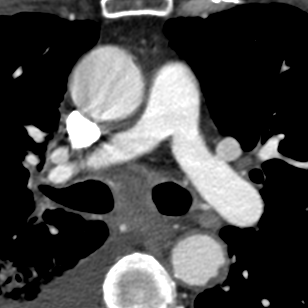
CT angiogram of the chest, axial slice.
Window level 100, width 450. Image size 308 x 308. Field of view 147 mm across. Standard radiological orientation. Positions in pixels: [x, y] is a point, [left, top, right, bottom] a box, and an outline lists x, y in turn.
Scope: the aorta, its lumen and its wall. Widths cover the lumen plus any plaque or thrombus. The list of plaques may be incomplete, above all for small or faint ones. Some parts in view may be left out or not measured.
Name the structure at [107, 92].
Patent lumen of the proximal ascending aorta.
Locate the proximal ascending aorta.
[72, 48, 142, 119].
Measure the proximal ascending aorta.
Diameter about 34 mm.
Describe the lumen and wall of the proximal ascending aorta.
Patent lumen: about 230 HU.
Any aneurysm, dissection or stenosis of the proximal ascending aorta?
No aneurysm, dissection or stenosis.
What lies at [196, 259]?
Patent lumen of the descending aorta.
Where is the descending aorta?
[173, 235, 226, 288].
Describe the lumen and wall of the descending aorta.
Patent lumen: about 220 HU. Non-calcified plaque or thrombus: [214, 279], on the left posterior side, near 40 HU.
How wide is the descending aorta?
Measuring 26 by 25 mm.
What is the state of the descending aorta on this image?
Not aneurysmal, dissected or narrowed.